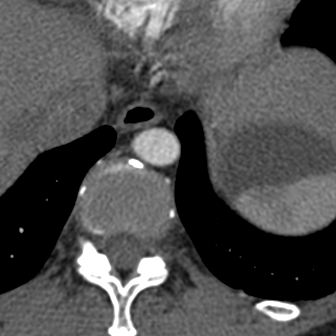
CT angiogram of the aorta, axial slice.
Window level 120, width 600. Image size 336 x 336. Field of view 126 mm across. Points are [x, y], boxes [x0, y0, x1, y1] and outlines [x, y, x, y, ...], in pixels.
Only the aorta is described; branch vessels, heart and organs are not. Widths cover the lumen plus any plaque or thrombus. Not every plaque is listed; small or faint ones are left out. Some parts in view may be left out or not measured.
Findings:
Aorta [134, 128, 179, 165]: single lumen, without aneurysm or stenosis, about 14 mm wide, cut at a slant.
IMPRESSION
No aneurysm, dissection or stenosis here.